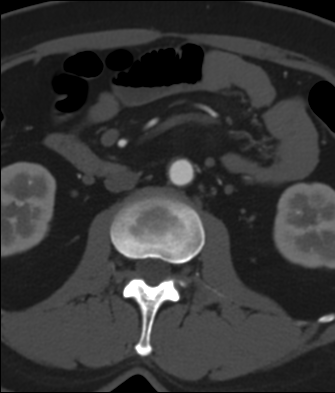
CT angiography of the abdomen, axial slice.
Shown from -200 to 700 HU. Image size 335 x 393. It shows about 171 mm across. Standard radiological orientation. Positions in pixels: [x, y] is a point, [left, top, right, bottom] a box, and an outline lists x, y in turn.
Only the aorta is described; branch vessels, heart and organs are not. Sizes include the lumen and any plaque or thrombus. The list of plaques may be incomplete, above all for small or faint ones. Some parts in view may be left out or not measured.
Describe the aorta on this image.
Abdominal aorta outline [177, 160, 186, 160, 192, 166, 193, 176, 185, 184, 175, 184, 169, 177, 169, 169]: no aneurysm, dissection or stenosis, measuring 13 by 12 mm. Patent lumen: near 400 HU.